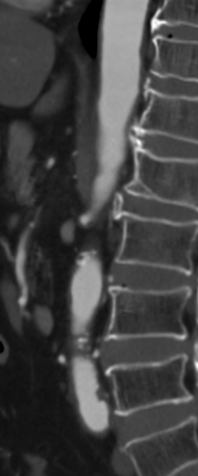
CT angiogram of the abdomen, sagittal view.
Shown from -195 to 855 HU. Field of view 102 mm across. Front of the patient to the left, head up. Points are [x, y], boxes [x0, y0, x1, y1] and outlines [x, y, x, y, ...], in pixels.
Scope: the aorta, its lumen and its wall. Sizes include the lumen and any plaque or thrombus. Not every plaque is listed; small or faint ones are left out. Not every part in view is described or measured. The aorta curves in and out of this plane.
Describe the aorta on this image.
Aorta from the descending thoracic part to the abdominal part outline [105, 0, 149, 0, 139, 47, 142, 74, 139, 76, 138, 94, 125, 126, 124, 157, 117, 169, 116, 179, 108, 197, 98, 208, 93, 208, 94, 182, 99, 173, 98, 101, 101, 42, 103, 39, 101, 26]: no aneurysm, dissection or stenosis, greatest width here about 21 mm.
Abdominal aorta [70, 242, 102, 333]: single lumen, without aneurysm or stenosis, greatest width here about 16 mm. Wall calcification: [83, 263].
Abdominal aorta [70, 355, 110, 431]: not aneurysmal, dissected or narrowed, greatest width here about 15 mm. Non-calcified wall material: [100, 394].